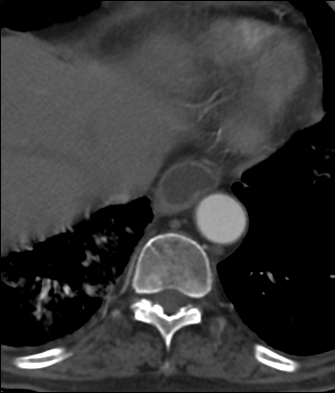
CT angiogram of the aorta, axial slice.
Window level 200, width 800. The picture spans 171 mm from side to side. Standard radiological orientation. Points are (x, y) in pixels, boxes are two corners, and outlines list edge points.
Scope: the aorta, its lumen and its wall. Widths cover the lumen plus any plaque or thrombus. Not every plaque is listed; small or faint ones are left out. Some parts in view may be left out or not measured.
FINDINGS
Aorta outline (211, 194) (227, 195) (239, 203) (245, 213) (243, 232) (230, 243) (217, 243) (207, 239) (197, 226) (195, 218) (197, 205) (203, 198): not aneurysmal, dissected or narrowed, measuring 27 by 24 mm.
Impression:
No aneurysm, dissection or stenosis here.